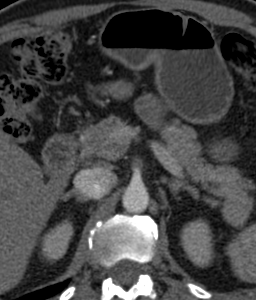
CT angiography of the aorta, axial slice.
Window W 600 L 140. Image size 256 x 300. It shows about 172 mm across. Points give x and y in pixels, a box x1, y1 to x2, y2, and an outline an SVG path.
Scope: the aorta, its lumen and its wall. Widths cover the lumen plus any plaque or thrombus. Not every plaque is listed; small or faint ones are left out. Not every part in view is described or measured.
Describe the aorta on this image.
Aorta outline M130 185L143 188L147 193V204L139 212L129 211L123 203L125 190Z: no aneurysm, dissection or stenosis, diameter about 18 mm.